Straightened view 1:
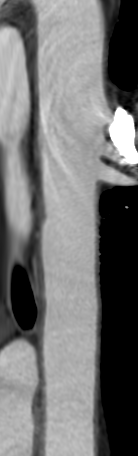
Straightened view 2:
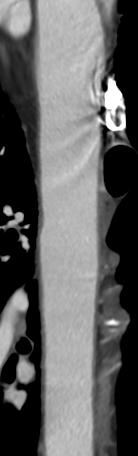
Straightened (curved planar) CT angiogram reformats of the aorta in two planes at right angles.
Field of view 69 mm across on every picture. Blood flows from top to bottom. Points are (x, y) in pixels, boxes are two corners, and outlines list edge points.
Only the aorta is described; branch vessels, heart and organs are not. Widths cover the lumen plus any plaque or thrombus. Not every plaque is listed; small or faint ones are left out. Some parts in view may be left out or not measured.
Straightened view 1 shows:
Aorta from the ascending part to the descending thoracic part (32, 0)-(110, 455): no aneurysm, dissection or stenosis, up to about 33 mm wide on this picture. Non-calcified plaque or thrombus: (95, 422); (97, 252); (97, 264).
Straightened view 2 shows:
Aorta from the ascending part to the descending thoracic part (35, 0)-(103, 455): no aneurysm, dissection or stenosis, up to about 32 mm wide on this picture. Non-calcified plaque or thrombus: (39, 224).
IMPRESSION
No aneurysm, dissection or stenosis here. Atherosclerosis, with non-calcified plaque or thrombus.